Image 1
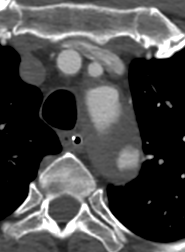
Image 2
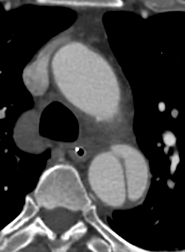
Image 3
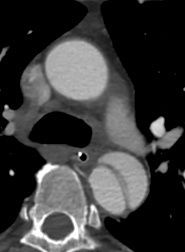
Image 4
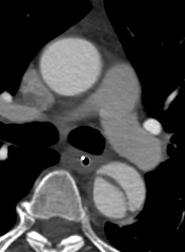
Axial CT angiogram series of the aorta from top to bottom.
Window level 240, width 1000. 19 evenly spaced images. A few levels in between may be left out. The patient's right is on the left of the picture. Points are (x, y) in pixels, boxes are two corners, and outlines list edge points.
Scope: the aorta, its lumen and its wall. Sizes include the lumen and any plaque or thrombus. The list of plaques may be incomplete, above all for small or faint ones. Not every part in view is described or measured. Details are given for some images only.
Image 3. Ascending aorta (46, 40)-(107, 99): no aneurysm, dissection or stenosis. Descending aorta (89, 153)-(147, 213): dissected, with a true and a false lumen. True lumen: (107, 189), along the right posterior wall. False lumen: (132, 177), along the left anterior wall, about 380 HU.
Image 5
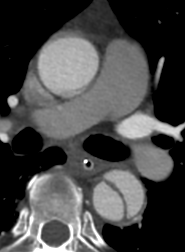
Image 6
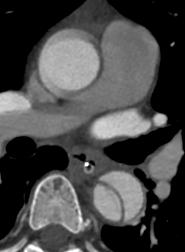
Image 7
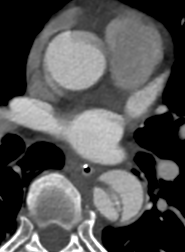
Image 5. Ascending aorta (38, 37)-(97, 96): single lumen, without aneurysm or stenosis. Descending aorta (93, 171)-(143, 221): dissected, with a true and a false lumen. True lumen: (107, 202), on the right posterior side. False lumen: (131, 190), along the left anterior wall, near 390 HU.
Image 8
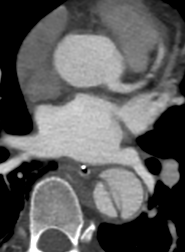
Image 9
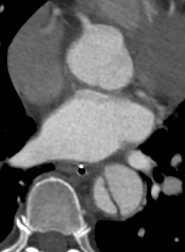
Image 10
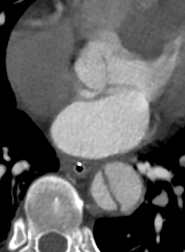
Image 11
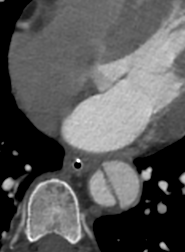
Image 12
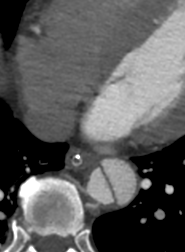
Image 8. Descending aorta (92, 167)-(140, 217): dissection. True lumen: (104, 201), on the right posterior side. False lumen: (125, 186), along the left anterior wall, near 400 HU.
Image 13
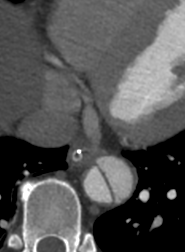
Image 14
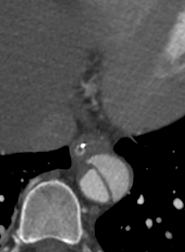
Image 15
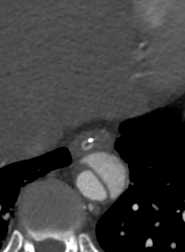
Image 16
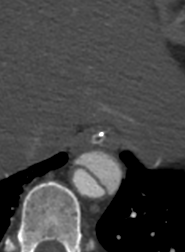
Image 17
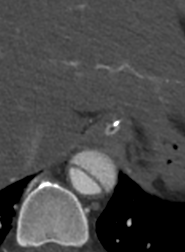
Image 15. Descending aorta (73, 153)-(124, 200): dissection, with two lumens. True lumen: (89, 185), along the right posterior wall. False lumen: (108, 170), along the left anterior wall, near 340 HU. Non-calcified wall material: (76, 173), on the right side.
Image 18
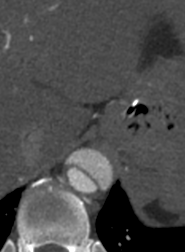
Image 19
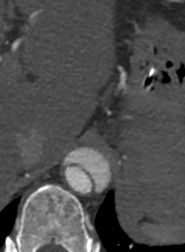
Image 18. Descending aorta (63, 150)-(112, 195): dissection. True lumen: (83, 183), on the right posterior side. False lumen: (95, 164), on the left anterior side, about 330 HU. Non-calcified wall material: (67, 168), on the right side; (76, 192), on the right posterior side.
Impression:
Dissection of the aortic arch and descending aorta, seen from images 1 to 19, widest on image 2. The ascending aorta is spared: Stanford type B.